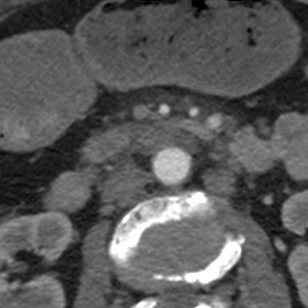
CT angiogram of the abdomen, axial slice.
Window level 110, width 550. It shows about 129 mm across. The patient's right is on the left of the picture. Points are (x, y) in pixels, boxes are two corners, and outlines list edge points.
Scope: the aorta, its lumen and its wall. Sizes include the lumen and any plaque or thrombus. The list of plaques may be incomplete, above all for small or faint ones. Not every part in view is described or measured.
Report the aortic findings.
Abdominal aorta outline (176, 145) (182, 145) (192, 154) (192, 176) (181, 184) (168, 183) (155, 172) (156, 157) (163, 150): not aneurysmal, dissected or narrowed, measuring 17 by 16 mm. Lumen: outline (166, 149) (178, 149) (188, 158) (186, 173) (179, 180) (164, 181) (156, 175) (156, 157), near 250 HU. Non-calcified plaque or thrombus: (187, 177), on the left posterior side, near 60 HU.